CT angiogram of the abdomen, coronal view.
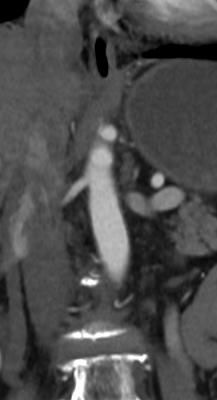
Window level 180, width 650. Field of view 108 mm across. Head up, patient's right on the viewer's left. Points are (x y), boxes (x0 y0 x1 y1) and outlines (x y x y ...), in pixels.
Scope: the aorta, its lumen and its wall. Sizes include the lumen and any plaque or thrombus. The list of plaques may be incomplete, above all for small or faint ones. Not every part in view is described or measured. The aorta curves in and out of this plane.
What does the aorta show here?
Abdominal aorta: outline (95 146 105 146 111 154 108 173 126 231 128 251 120 278 114 278 103 261 93 228 90 186 87 183 86 172)
- finding: not aneurysmal, dissected or narrowed
- size: up to about 15 mm wide on this picture